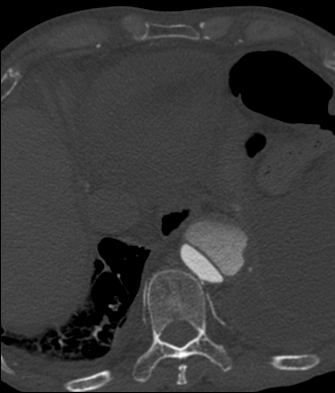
Axial CT angiogram image of the chest.
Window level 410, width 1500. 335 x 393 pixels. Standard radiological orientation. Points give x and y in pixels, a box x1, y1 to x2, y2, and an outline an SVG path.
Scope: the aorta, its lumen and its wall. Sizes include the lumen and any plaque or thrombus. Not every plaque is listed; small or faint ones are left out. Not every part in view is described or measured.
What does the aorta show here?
Descending thoracic aorta outline M207 216L229 217L244 229L248 237L251 260L245 272L236 278L224 279L222 282H208L206 279H200L193 274L181 258L179 249L186 241V233L190 225Z: dissected, with a true and a false lumen. True lumen: outline M183 244L190 245L206 257L219 271L223 281L208 282L206 279H200L181 258L179 249Z, on the right posterior side, near 730 HU. False lumen: outline M196 223H218L237 228L243 232L247 238L241 252L244 261L235 273L224 274L202 249L191 244L186 239L187 230L191 228L190 225Z, about 340 HU. Non-calcified wall material: outline M207 216H227L236 221L244 229V232L237 227L223 223L198 222Z, along the anterior wall; outline M248 240L251 252V260L248 267L238 277L225 279L223 274L228 276L235 274L244 263L242 252Z, along the left posterior wall.